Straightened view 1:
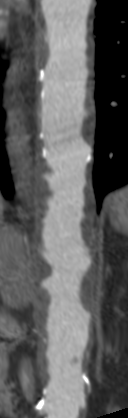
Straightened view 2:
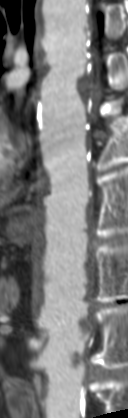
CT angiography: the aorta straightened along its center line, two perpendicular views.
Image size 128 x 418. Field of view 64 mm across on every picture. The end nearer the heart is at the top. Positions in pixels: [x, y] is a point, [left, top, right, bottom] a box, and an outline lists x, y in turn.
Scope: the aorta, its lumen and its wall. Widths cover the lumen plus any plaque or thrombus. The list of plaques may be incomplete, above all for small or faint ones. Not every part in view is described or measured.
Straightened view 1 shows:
Aorta from the descending thoracic part to the abdominal part: [34, 0, 95, 417]
- finding: mild dilatation in the abdominal part
- size: up to about 28 mm wide on this picture
- patent lumen: [63, 119], about 310 HU
- non-calcified plaque or thrombus: outline [39, 156, 44, 159, 50, 169, 42, 176, 50, 195, 46, 197, 46, 209, 41, 220, 42, 247, 39, 251, 51, 269, 49, 275, 40, 281, 36, 276, 39, 269, 34, 248, 37, 222, 35, 216, 38, 211, 34, 190, 38, 182]; outline [38, 11, 44, 18, 43, 38, 47, 45, 45, 64, 39, 67, 36, 65, 37, 23, 40, 19]; outline [88, 78, 92, 81, 90, 102, 93, 128, 90, 130, 90, 142, 87, 143, 82, 136, 82, 125, 84, 118, 88, 115, 85, 107]
- wall calcification: [40, 404]; [42, 73]; [44, 152]; [85, 379]; [88, 158]
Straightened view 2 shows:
Aorta from the descending thoracic part to the abdominal part: [34, 0, 95, 417]
- finding: wider than usual in the abdominal part
- size: greatest width here about 28 mm
- patent lumen: [66, 206]
- non-calcified plaque or thrombus: [43, 187]; [84, 86]
- wall calcification: [39, 108]; [82, 403]; [89, 67]
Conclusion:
Mild dilatation of the abdominal aorta. Atherosclerosis, with calcified and non-calcified wall material.